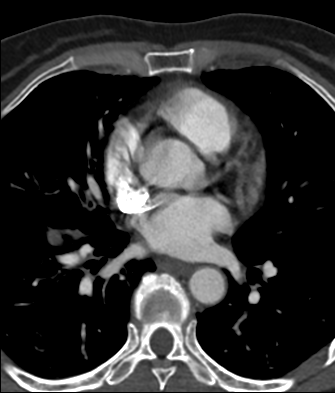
Transverse CT angiogram image through the chest.
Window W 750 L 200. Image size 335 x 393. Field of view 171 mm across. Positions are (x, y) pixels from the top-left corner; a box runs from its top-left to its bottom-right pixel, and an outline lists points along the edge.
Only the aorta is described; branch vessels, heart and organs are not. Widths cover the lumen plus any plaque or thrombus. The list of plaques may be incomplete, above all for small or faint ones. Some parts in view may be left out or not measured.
Aorta:
Descending aorta outline (203, 269) (216, 271) (222, 279) (222, 292) (212, 302) (202, 302) (191, 290) (191, 278) (197, 271): single lumen, without aneurysm or stenosis, about 17 mm across.
Summary:
No aneurysm, dissection or stenosis here.